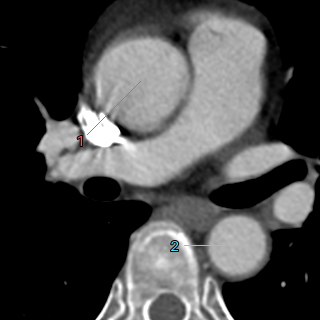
CT angiogram of the chest, axial slice.
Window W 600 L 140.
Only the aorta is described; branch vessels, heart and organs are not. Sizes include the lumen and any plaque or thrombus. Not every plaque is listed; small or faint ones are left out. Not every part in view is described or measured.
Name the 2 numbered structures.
1. Contrast-filled lumen of the ascending aorta.
2. Contrast-filled lumen of the descending aorta.
No dissection or stenosis here.